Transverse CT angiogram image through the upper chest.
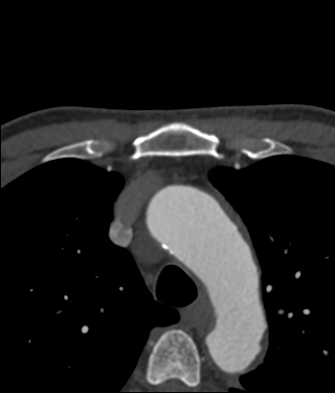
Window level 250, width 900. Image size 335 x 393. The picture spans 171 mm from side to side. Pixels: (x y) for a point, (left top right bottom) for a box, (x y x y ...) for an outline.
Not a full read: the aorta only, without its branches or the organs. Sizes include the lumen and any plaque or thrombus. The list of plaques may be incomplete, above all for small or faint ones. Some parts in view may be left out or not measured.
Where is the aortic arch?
Outline (173 185 194 187 210 195 236 224 251 252 257 273 258 301 268 326 258 341 258 352 240 371 223 370 208 348 207 335 215 328 216 314 207 287 160 245 147 226 149 202 161 189).
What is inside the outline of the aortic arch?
Lumen: near 390 HU. Wall calcification: (165 246).
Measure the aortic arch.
Seen along its length, about 35 mm in width.
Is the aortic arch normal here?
Wider than usual; no dissection or stenosis.